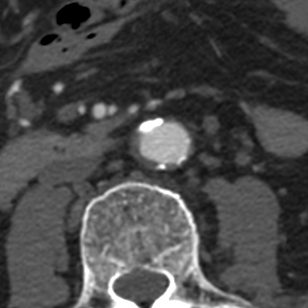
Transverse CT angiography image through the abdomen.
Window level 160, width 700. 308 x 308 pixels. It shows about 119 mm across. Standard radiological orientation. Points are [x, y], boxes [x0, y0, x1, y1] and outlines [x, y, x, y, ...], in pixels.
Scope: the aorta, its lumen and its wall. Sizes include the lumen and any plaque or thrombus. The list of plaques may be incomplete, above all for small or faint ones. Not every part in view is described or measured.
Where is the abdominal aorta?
Outline [155, 115, 176, 118, 189, 133, 189, 153, 180, 165, 169, 171, 143, 169, 133, 159, 129, 148, 133, 130, 145, 118].
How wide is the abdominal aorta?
Diameter about 23 mm.
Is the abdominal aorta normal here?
Wall thickened by plaque or thrombus, with at most mild narrowing of the lumen.
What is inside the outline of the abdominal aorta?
Contrast-filled lumen: outline [164, 123, 176, 123, 183, 128, 189, 138, 189, 148, 184, 158, 159, 164, 157, 160, 141, 153, 141, 134, 148, 134], 55% of the cross-section. Non-calcified plaque or thrombus: outline [134, 129, 140, 134, 140, 153, 157, 162, 157, 172, 143, 169, 133, 159, 129, 141], along the right posterior wall; [169, 119], on the left anterior side. Wall calcification: [145, 126], along the right anterior wall; [162, 166], along the posterior wall; [182, 158], along the left posterior wall.